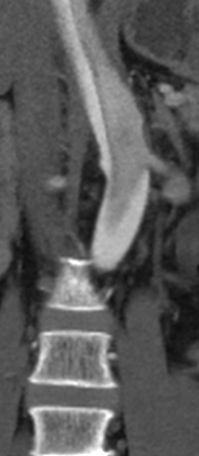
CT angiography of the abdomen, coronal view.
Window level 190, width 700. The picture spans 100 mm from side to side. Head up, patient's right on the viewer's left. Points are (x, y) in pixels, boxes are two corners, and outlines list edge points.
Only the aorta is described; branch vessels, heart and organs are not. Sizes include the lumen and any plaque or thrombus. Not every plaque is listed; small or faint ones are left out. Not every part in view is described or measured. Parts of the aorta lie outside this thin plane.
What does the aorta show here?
Aorta from the descending thoracic part to the abdominal part outline (50, 0) (86, 0) (86, 12) (99, 46) (134, 98) (149, 149) (150, 166) (146, 168) (149, 191) (141, 220) (126, 251) (111, 269) (98, 267) (92, 259) (91, 249) (108, 184) (107, 175) (100, 166) (96, 135) (88, 121) (75, 66) (64, 46): dissection, with two lumens, up to about 24 mm wide on this picture. True lumen: outline (72, 0) (86, 0) (99, 46) (133, 97) (149, 149) (150, 165) (138, 173) (129, 206) (115, 219) (110, 200) (117, 193) (111, 190) (110, 179) (116, 179) (113, 168) (117, 165) (112, 164) (116, 150) (105, 126) (107, 113) (97, 91) (96, 68) (77, 28), about 220 HU. False lumen: (81, 60); (110, 244).